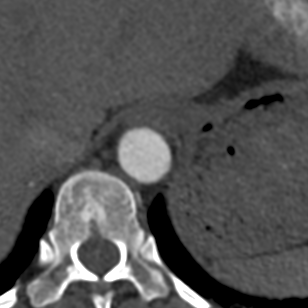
Transverse CT angiogram image through the aorta.
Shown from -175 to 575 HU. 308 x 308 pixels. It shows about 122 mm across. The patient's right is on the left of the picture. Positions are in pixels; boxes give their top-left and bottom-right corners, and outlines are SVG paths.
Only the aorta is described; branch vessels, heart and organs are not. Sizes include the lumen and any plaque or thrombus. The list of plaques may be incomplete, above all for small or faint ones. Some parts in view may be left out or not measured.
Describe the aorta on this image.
Aorta: x1=118 y1=128 x2=169 y2=181
- finding: normal
- size: measuring 22 by 20 mm
- patent lumen: about 350 HU